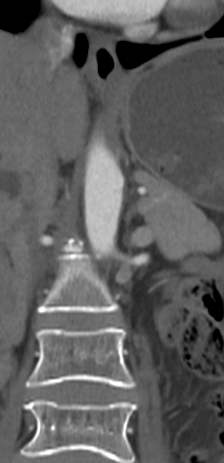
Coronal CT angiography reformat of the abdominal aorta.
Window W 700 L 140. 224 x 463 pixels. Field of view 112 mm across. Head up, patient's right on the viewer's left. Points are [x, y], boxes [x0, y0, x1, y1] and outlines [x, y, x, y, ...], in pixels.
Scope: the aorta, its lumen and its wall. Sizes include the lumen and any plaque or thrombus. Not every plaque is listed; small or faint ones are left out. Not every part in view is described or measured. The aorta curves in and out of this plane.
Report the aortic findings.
[{"segment": "abdominal aorta", "location": "[85, 145, 122, 252]", "finding": "not aneurysmal, dissected or narrowed", "size": "up to about 18 mm wide on this picture"}]